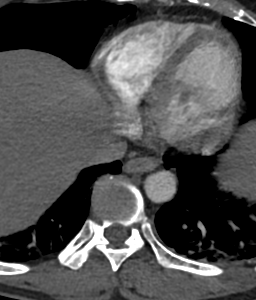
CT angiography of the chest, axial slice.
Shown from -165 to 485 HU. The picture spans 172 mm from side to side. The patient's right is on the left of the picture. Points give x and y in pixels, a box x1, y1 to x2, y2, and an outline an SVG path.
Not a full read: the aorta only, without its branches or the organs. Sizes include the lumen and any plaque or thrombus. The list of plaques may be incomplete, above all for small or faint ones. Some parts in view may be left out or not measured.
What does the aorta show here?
Descending aorta: outline M160 172H167L172 178L174 182V191L165 200L155 201L148 195L146 185L147 180L151 176Z
- finding: no aneurysm, dissection or stenosis
- size: 20 x 19 mm
- patent lumen: near 220 HU